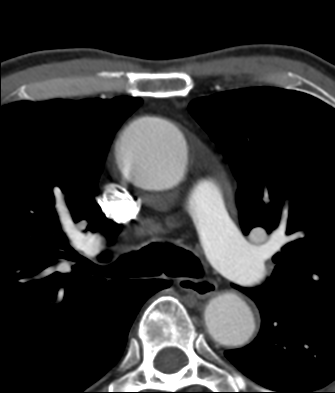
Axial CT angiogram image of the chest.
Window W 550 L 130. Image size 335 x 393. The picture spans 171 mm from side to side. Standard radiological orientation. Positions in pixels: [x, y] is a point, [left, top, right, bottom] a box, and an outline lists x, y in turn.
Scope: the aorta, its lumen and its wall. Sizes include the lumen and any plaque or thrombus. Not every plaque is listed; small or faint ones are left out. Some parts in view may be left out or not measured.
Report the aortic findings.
Ascending aorta outline [142, 118, 157, 118, 168, 122, 177, 130, 185, 143, 182, 175, 172, 185, 162, 188, 145, 188, 131, 178, 127, 178, 122, 172, 119, 151, 123, 135, 134, 122]: slightly wide (borderline), with no dissection or stenosis, 37 x 34 mm.
Descending aorta outline [223, 295, 243, 296, 254, 305, 257, 311, 256, 329, 239, 344, 223, 344, 210, 333, 206, 324, 207, 307, 213, 299]: no aneurysm, dissection or stenosis, measuring 27 by 26 mm. Non-calcified wall material: [252, 308], on the left anterior side, near 40 HU.